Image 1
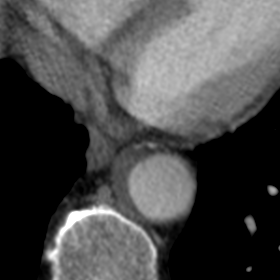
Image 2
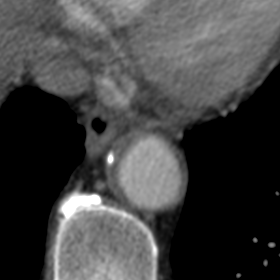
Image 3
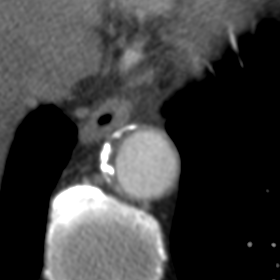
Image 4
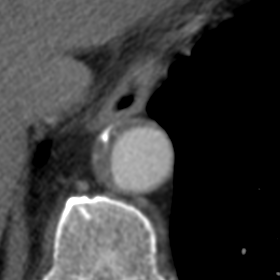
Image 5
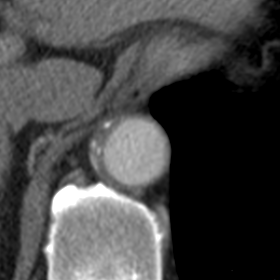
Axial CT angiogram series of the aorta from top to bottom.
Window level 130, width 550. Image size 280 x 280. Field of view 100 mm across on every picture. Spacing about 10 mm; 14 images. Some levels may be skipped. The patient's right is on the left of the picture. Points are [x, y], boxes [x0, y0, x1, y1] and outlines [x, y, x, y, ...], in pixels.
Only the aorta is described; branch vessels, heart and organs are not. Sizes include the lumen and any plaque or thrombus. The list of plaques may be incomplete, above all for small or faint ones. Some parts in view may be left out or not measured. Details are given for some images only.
Image 4. Descending aorta [102, 124, 175, 196]: single lumen, without aneurysm or stenosis, about 27 mm across. Lumen: [140, 158]. Non-calcified plaque or thrombus: [107, 160], on the right side; [154, 189], on the left posterior side. Calcified plaque: [105, 137], along the right anterior wall.
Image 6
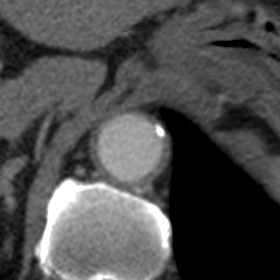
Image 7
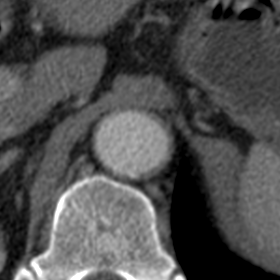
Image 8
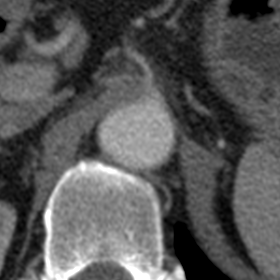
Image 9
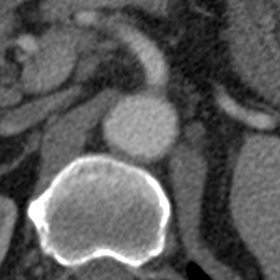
Image 7. Aorta [97, 111, 173, 183]: single lumen, without aneurysm or stenosis, measuring 28 by 26 mm. Lumen: [130, 143]. Non-calcified plaque or thrombus: [151, 174], along the left posterior wall.
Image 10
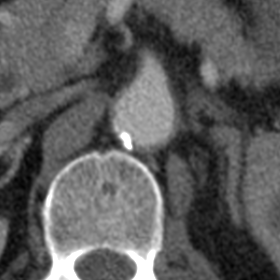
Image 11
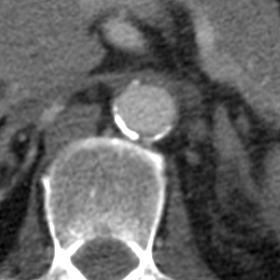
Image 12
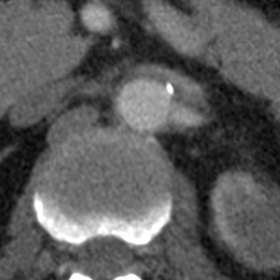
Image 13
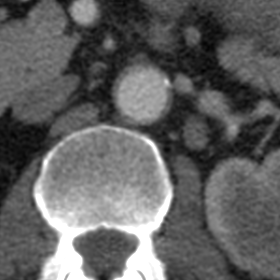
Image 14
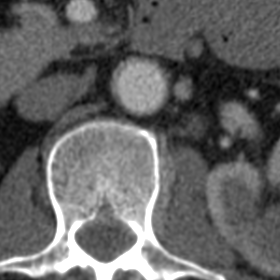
Image 10. Aorta [116, 85, 173, 146]: not aneurysmal, dissected or narrowed, measuring 24 by 21 mm. Calcified plaque: [125, 137], along the right posterior wall.
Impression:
No aneurysm, dissection or stenosis on these images. Atherosclerosis, with calcified and non-calcified wall material.